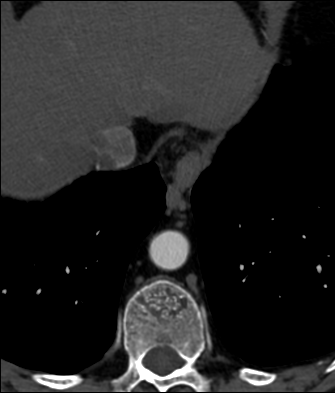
Axial CT angiography image of the aorta.
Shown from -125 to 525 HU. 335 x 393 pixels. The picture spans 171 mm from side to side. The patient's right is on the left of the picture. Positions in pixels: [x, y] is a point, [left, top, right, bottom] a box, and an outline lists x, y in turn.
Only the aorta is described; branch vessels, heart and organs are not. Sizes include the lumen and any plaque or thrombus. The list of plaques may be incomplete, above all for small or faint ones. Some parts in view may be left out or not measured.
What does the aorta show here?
[{"segment": "aorta", "location": "[152, 232, 186, 268]", "finding": "no aneurysm, dissection or stenosis", "size": "diameter about 18 mm"}]